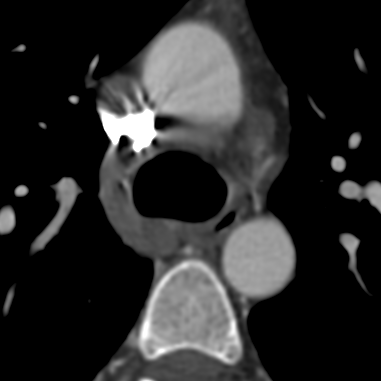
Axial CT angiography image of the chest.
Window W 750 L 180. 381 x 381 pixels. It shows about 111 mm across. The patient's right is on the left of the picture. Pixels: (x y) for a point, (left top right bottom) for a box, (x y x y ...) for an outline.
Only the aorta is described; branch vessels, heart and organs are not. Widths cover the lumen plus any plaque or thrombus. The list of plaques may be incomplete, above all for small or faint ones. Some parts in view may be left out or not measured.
Findings:
Ascending aorta outline (178 25 204 25 230 49 239 72 239 111 232 118 200 121 192 116 165 114 150 99 143 83 146 57 155 41): single lumen, without aneurysm or stenosis, measuring 31 by 27 mm. Lumen: about 280 HU.
Descending aorta outline (255 220 272 220 285 233 292 246 292 267 273 291 247 295 238 291 224 272 224 248 233 232): normal, about 21 mm across.
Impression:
No aneurysm, dissection or stenosis here.